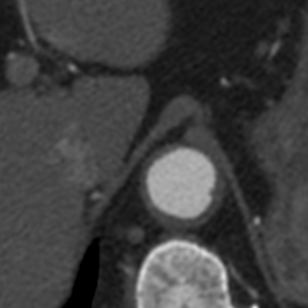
CT angiography of the aorta, axial slice.
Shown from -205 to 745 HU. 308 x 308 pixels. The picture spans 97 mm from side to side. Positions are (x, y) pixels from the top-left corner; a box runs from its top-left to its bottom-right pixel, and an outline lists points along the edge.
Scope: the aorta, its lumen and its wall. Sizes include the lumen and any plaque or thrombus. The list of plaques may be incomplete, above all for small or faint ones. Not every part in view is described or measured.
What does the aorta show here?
[{"segment": "aorta", "location": "(149, 150)-(211, 215)", "finding": "not aneurysmal, dissected or narrowed", "size": "diameter about 20 mm", "patent lumen": "near 420 HU"}]